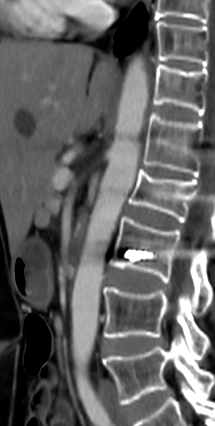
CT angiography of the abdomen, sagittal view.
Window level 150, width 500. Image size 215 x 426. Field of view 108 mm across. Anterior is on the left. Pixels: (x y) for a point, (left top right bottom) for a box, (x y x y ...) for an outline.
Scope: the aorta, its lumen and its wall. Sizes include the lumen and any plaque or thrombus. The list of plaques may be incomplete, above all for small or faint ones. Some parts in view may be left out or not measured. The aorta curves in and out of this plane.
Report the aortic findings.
Aorta from the diaphragm to the abdominal part outline (133 62 142 62 147 99 138 138 134 140 138 145 134 180 102 252 103 278 99 287 96 331 85 363 87 386 77 380 76 373 72 321 74 281 84 255 101 183 109 166 107 154 116 136 120 99): single lumen, without aneurysm or stenosis, cut off-center by this plane.